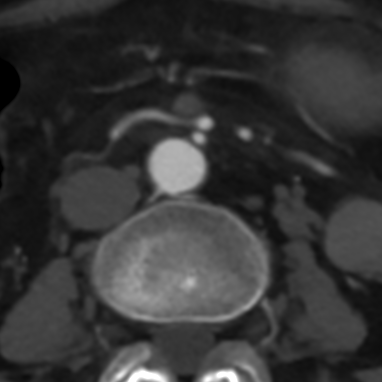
Transverse CT angiography image through the abdomen.
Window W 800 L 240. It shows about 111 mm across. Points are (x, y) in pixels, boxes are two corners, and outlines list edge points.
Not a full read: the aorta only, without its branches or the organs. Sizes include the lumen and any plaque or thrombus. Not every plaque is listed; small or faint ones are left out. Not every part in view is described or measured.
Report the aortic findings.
Abdominal aorta: outline (167, 141) (182, 141) (200, 155) (202, 172) (184, 190) (165, 190) (153, 174) (153, 155)
- finding: single lumen, without aneurysm or stenosis
- size: about 15 mm across